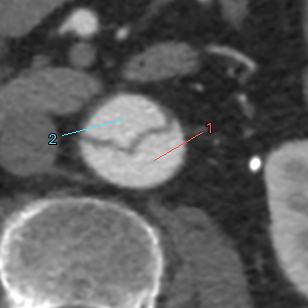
CT angiography of the abdomen, axial slice.
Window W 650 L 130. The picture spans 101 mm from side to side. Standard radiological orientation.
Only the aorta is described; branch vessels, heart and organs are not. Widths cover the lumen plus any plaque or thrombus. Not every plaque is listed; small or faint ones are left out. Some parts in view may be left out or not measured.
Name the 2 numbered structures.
1. False lumen of the abdominal aorta.
2. True lumen of the abdominal aorta.
Dissection of the abdominal aorta.